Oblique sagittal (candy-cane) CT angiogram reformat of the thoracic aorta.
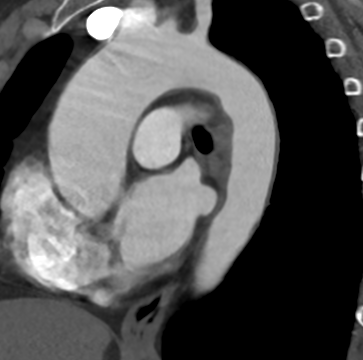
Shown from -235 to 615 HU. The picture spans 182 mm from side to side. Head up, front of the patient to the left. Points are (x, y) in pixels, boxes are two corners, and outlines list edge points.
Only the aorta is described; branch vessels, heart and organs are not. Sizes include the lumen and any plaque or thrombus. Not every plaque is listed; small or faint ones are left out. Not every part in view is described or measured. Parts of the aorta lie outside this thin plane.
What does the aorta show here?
Aorta from the ascending part to the descending thoracic part (49, 16)-(275, 288): mildly dilated in the arch, greatest width here about 39 mm.